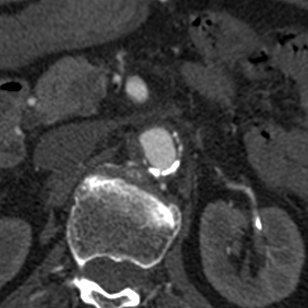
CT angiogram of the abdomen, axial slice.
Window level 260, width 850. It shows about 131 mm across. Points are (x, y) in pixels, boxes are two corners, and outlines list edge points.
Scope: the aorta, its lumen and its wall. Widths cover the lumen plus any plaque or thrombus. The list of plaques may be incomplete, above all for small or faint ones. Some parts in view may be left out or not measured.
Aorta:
Abdominal aorta (125, 127)-(180, 178): wall thickening from plaque or thrombus, without a tight stenosis, 26 x 22 mm. Patent lumen: outline (152, 127) (162, 127) (168, 131) (175, 143) (177, 158) (163, 169) (150, 164) (140, 145) (139, 135), on the left anterior side, 50% of the cross-section, near 390 HU. Non-calcified plaque or thrombus: outline (136, 129) (142, 131) (138, 135) (138, 141) (144, 154) (139, 161) (146, 168) (144, 175) (134, 167) (137, 164) (128, 160) (125, 153) (126, 137), along the right wall. Calcified plaque: (176, 164), on the left posterior side.
Conclusion:
Wall thickening (plaque or thrombus) of the abdominal aorta. Calcified plaque.